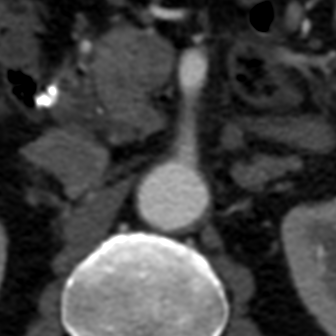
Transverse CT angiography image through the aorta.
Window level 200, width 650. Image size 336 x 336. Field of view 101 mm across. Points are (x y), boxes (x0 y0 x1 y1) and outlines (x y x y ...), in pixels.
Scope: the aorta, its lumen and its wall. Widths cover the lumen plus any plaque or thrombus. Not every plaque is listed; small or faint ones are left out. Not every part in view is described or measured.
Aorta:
Aorta (139 161 207 229): no aneurysm, dissection or stenosis, 21 x 19 mm.
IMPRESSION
No aneurysm, dissection or stenosis here.